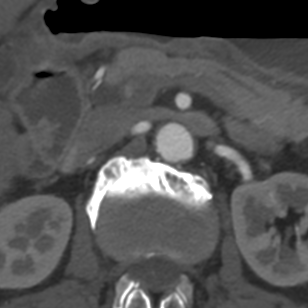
Transverse CT angiography image through the abdomen.
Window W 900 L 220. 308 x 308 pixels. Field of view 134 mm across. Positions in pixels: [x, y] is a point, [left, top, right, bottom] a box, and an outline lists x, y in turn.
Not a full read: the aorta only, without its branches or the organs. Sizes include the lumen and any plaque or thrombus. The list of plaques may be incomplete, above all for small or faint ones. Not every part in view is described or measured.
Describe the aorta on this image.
[{"segment": "abdominal aorta", "location": "outline [172, 122, 186, 124, 195, 136, 194, 150, 178, 161, 164, 160, 155, 151, 156, 133]", "finding": "no aneurysm, dissection or stenosis", "size": "diameter about 18 mm", "lumen": "outline [168, 125, 177, 125, 187, 133, 190, 139, 189, 155, 173, 155, 167, 158, 159, 151, 159, 135], about 370 HU"}]